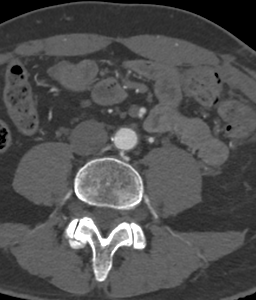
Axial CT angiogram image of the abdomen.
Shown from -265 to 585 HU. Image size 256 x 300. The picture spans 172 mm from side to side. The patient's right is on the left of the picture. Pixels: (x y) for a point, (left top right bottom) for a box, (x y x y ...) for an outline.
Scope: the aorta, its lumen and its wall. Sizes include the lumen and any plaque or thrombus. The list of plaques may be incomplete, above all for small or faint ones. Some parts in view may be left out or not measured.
FINDINGS
Abdominal aorta (113 128 136 149): no aneurysm, dissection or stenosis, diameter about 15 mm.
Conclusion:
No aneurysm, dissection or stenosis here.